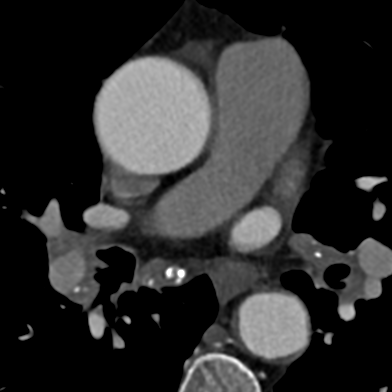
Transverse CT angiography image through the chest.
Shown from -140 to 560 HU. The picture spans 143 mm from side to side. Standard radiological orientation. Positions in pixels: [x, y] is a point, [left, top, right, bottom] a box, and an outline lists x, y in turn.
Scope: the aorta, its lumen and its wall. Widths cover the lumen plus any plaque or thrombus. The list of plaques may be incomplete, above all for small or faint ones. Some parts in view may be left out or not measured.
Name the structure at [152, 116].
Patent lumen of the ascending aorta.
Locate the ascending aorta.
[96, 58, 208, 173].
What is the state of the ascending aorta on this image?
Mild dilatation; no dissection or stenosis.
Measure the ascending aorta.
About 42 mm across.
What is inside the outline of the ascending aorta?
Patent lumen: near 320 HU.
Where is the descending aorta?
[235, 294, 305, 361].
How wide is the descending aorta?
Diameter about 26 mm.
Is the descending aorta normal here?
Not aneurysmal, dissected or narrowed.
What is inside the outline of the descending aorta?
Patent lumen: about 300 HU.